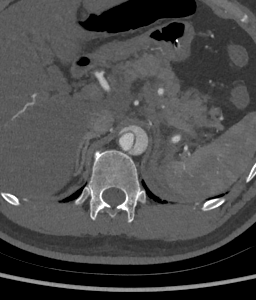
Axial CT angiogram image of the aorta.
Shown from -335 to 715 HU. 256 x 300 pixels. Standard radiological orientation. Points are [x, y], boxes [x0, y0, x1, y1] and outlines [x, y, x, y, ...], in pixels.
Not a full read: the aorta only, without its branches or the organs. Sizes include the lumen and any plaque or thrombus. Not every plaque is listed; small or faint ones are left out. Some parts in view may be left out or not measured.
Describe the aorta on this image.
Aorta outline [130, 126, 139, 127, 147, 137, 145, 148, 136, 154, 124, 150, 119, 143, 122, 129]: dissection. True lumen: outline [125, 133, 133, 134, 132, 145, 130, 149, 127, 150, 124, 150, 119, 143, 120, 138], along the right wall. False lumen: outline [130, 126, 139, 127, 147, 137, 145, 148, 136, 154, 131, 152, 136, 142, 136, 134, 130, 129, 122, 130, 125, 127], along the left wall, near 300 HU.